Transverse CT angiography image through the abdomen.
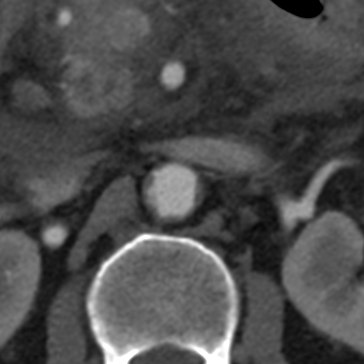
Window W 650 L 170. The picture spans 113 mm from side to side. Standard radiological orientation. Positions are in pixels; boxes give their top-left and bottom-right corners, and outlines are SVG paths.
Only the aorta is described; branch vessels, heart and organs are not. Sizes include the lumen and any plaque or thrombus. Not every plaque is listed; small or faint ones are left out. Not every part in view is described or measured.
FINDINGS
Abdominal aorta outline M152 167H181L198 173L205 180V194L199 206L177 222L155 218L141 197V183Z: no aneurysm, dissection or stenosis, measuring 20 by 17 mm. Contrast-filled lumen: (x=174, y=189), about 260 HU. Non-calcified wall material: (x=150, y=202), on the right posterior side; (x=199, y=189), on the left side.
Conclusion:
No aneurysm, dissection or stenosis here. Atherosclerosis, with non-calcified plaque or thrombus.